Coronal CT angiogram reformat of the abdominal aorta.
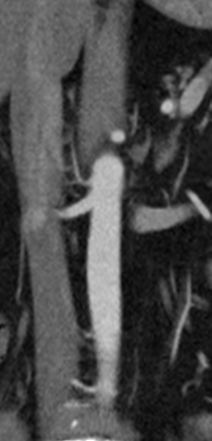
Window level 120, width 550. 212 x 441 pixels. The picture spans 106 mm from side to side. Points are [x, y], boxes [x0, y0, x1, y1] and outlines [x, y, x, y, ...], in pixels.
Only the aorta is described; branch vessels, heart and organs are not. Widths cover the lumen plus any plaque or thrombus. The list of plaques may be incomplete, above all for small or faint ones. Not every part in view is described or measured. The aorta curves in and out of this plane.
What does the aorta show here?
Abdominal aorta: outline [103, 156, 113, 156, 122, 168, 117, 230, 119, 327, 115, 360, 109, 365, 113, 369, 111, 390, 99, 386, 104, 375, 104, 359, 100, 355, 90, 307, 88, 271, 93, 209, 80, 203, 93, 188, 90, 180, 94, 165]
- finding: unremarkable
- size: only partly in this plane